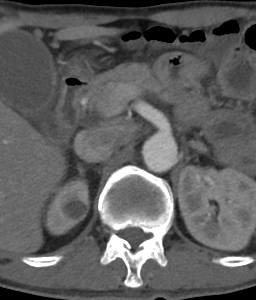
Axial CT angiography image of the abdomen.
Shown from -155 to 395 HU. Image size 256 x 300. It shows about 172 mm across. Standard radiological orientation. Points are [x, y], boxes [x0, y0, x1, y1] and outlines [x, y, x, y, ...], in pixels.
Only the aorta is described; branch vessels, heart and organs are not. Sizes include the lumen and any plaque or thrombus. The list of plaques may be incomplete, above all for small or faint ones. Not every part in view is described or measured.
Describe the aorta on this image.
Abdominal aorta [143, 134, 176, 171]: not aneurysmal, dissected or narrowed, about 24 mm across.